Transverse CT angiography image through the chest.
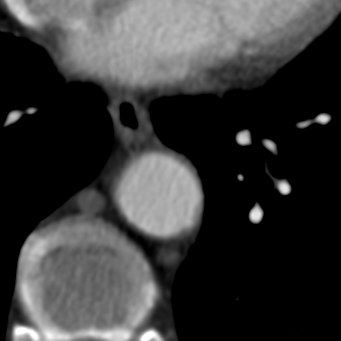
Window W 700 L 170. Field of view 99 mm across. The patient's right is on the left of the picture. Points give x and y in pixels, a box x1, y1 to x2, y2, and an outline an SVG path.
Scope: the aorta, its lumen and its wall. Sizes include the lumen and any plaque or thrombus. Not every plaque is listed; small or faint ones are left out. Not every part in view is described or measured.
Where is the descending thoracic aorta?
x1=117 y1=152 x2=201 y2=236.
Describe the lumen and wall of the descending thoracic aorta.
Lumen: near 290 HU.
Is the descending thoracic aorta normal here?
No aneurysm, dissection or stenosis.
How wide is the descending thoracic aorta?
Diameter about 25 mm.